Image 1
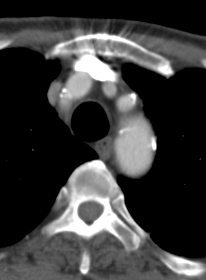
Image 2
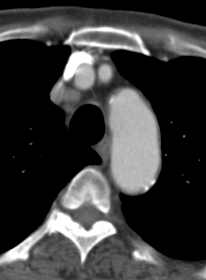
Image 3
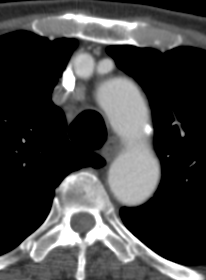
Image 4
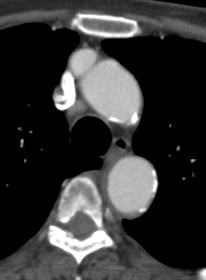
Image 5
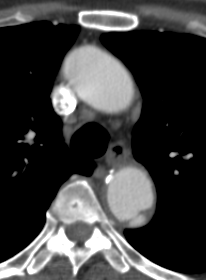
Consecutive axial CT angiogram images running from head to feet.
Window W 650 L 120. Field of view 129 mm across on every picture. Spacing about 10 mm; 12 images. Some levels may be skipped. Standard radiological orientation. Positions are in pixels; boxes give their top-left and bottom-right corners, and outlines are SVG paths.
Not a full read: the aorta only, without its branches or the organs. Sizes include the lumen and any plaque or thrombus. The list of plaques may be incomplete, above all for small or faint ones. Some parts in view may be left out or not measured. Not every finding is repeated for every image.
Image 2. Aortic arch x1=110 y1=90 x2=158 y2=191: not aneurysmal, dissected or narrowed, seen along its length, about 30 mm in width. Wall calcification: (x=146, y=188); (x=152, y=182).
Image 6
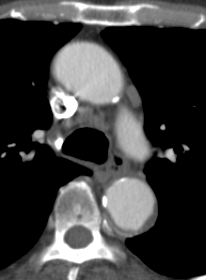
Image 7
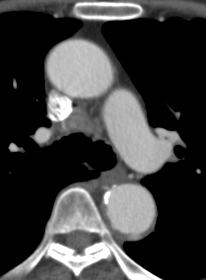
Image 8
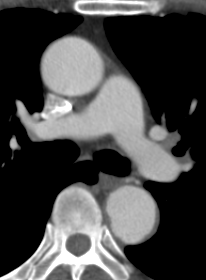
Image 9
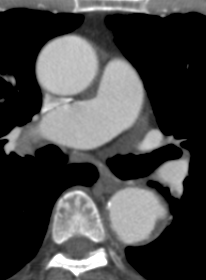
Image 8. Ascending aorta x1=44 y1=37 x2=102 y2=94: slightly wide (borderline), with no dissection or stenosis, 37 x 36 mm. Descending aorta x1=107 y1=186 x2=154 y2=243: mildly dilated, about 33 mm across.
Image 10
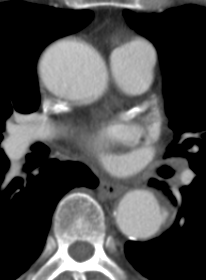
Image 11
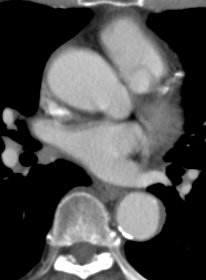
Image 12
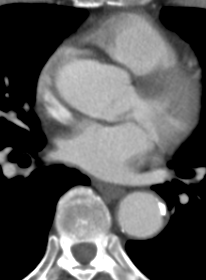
Image 12. Descending aorta x1=119 y1=192 x2=166 y2=236: single lumen, without aneurysm or stenosis, diameter about 29 mm. Wall calcification: (x=162, y=207), along the left wall.
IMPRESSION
Mild dilatation of the descending aorta, seen from images 4 to 9. Borderline calibre of the ascending aorta, seen from images 7 to 10. No dissection or stenosis on these images. Aortic wall calcification.